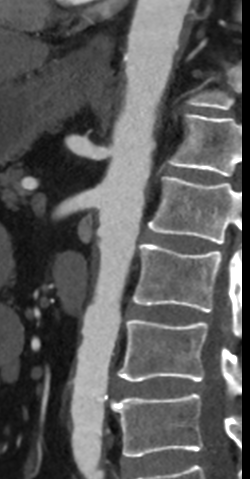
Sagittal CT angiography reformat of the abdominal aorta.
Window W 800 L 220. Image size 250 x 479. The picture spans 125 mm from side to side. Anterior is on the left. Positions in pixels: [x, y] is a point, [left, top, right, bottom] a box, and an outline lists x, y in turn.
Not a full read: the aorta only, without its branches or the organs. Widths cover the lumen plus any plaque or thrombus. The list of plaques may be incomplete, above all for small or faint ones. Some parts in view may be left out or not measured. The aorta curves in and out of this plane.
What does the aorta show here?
[{"segment": "aorta from the descending thoracic part to the abdominal part", "location": "[67, 0, 199, 461]", "finding": "no aneurysm, dissection or stenosis", "size": "greatest width here about 28 mm", "non-calcified plaque or thrombus": "[95, 259]; [123, 81]; [186, 29]"}]